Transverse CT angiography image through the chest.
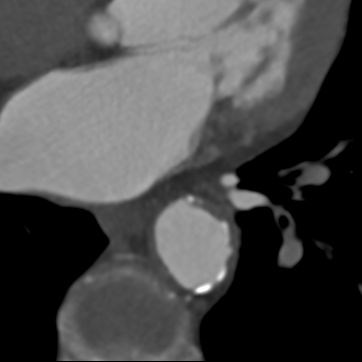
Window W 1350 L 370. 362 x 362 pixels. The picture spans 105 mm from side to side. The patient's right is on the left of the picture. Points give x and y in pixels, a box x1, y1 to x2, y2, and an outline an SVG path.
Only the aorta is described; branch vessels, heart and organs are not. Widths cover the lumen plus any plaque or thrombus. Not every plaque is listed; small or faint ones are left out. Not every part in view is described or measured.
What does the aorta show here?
Descending aorta: x1=153 y1=196 x2=233 y2=290
- finding: not aneurysmal, dissected or narrowed
- size: measuring 28 by 22 mm
- calcified plaque: (x=204, y=288), along the left posterior wall